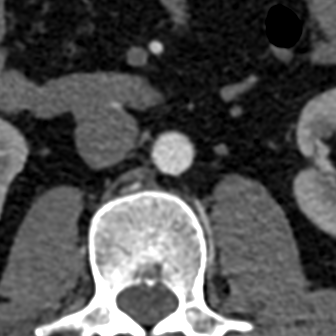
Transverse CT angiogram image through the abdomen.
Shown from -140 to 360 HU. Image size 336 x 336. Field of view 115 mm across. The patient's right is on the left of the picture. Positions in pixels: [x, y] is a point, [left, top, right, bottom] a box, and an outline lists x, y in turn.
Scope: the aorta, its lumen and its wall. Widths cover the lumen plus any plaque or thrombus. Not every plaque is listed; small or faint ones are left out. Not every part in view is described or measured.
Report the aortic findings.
Abdominal aorta outline [168, 134, 178, 134, 190, 146, 190, 162, 178, 172, 165, 172, 155, 161, 155, 147]: unremarkable, about 13 mm across.